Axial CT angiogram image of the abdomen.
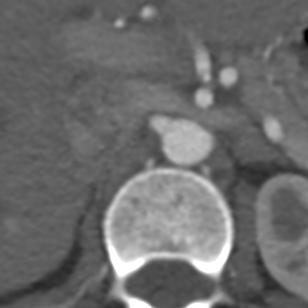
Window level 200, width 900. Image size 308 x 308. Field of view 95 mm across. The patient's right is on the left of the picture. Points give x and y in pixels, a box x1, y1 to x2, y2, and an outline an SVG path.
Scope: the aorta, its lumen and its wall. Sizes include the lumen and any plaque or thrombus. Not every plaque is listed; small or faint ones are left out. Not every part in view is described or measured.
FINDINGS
Abdominal aorta outline M165 120L195 122L211 136V149L196 162H173L162 149L160 125Z: normal, short axis about 13 mm (oblique cut). Lumen: near 390 HU.
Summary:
Normal aorta here.